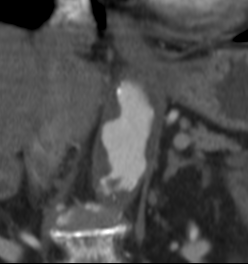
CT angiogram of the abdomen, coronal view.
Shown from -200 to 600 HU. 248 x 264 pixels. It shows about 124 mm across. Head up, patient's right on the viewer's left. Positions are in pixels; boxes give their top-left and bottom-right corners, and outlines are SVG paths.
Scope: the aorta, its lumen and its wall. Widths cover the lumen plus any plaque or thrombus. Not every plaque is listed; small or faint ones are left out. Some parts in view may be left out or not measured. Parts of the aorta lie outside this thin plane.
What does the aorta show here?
Aorta from the diaphragm to the abdominal part x1=90 y1=67 x2=162 y2=206: mildly dilated in the abdominal part, up to about 27 mm wide on this picture. Patent lumen: outline M128 82L140 87L154 112L144 140L145 168L138 177L135 175L129 180L128 190H116L120 180L111 178L106 184L111 191L105 193L100 179L112 170L101 130L108 119H117L120 115L117 95Z. Non-calcified plaque or thrombus: (x=103, y=166); (x=120, y=196); (x=142, y=79).